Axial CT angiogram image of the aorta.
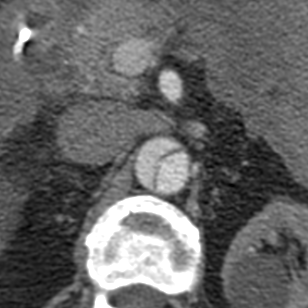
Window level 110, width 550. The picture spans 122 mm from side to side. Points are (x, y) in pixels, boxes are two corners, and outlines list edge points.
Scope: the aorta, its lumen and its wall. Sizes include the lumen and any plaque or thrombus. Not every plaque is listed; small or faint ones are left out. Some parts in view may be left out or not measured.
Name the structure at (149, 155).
False lumen of the aorta.
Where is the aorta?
(136, 138)-(187, 193).
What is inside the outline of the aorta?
True lumen: (172, 173), along the left posterior wall, about 260 HU. False lumen: outline (156, 138) (165, 138) (177, 145) (163, 152) (152, 163) (148, 187) (139, 180) (136, 163) (141, 148), along the right anterior wall, near 230 HU.
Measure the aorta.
Diameter about 22 mm.
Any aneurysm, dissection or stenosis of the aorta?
Dissection, with two lumens.